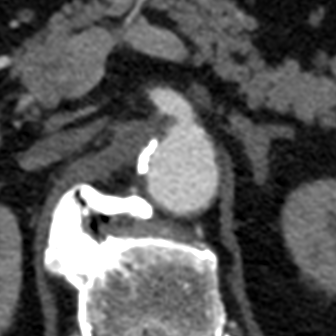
Transverse CT angiography image through the abdomen.
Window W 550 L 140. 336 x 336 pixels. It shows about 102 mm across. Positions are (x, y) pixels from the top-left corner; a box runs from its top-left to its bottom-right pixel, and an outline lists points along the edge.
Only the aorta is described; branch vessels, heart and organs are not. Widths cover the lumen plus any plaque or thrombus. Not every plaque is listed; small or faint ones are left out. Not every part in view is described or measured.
Aorta:
Abdominal aorta (137, 126)-(215, 211): no aneurysm, dissection or stenosis, about 24 mm across. Wall calcification: (143, 167), along the right wall.
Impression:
No aneurysm, dissection or stenosis here. Atherosclerosis, with calcified plaque.